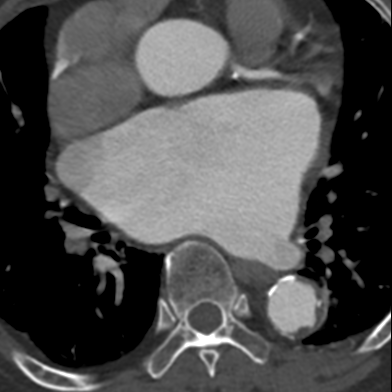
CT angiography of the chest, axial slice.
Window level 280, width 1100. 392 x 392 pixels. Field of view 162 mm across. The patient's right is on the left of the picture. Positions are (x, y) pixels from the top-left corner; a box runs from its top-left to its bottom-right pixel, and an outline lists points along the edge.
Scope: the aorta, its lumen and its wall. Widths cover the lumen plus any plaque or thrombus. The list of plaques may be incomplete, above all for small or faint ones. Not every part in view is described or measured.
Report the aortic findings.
Proximal ascending aorta (136, 22)-(222, 94): no dissection or stenosis seen; the true width is hard to judge on this cut, short axis about 30 mm (oblique cut).
Descending thoracic aorta (267, 275)-(321, 336): single lumen, without aneurysm or stenosis, about 24 mm across. Lumen: outline (298, 282) (313, 290) (318, 305) (313, 311) (315, 317) (312, 324) (301, 326) (295, 332) (287, 332) (284, 326) (279, 326) (269, 318) (269, 298) (280, 285). Calcified plaque: (288, 278), along the right anterior wall.